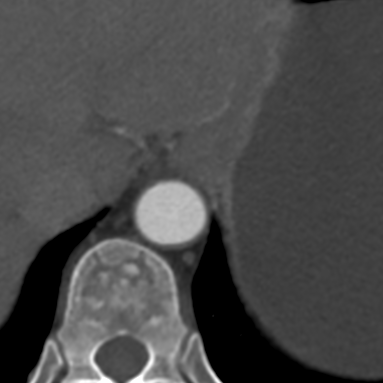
CT angiogram of the aorta, axial slice.
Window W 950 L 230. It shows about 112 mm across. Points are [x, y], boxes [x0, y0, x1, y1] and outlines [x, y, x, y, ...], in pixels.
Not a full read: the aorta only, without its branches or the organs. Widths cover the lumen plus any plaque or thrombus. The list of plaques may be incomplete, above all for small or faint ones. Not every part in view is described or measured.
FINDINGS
Aorta [137, 182, 205, 245]: single lumen, without aneurysm or stenosis, 20 x 19 mm.
Impression:
No aneurysm, dissection or stenosis here.